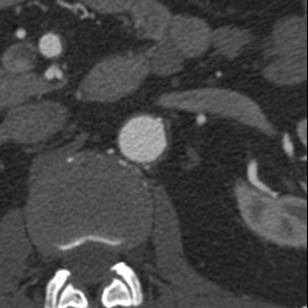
CT angiogram of the abdomen, axial slice.
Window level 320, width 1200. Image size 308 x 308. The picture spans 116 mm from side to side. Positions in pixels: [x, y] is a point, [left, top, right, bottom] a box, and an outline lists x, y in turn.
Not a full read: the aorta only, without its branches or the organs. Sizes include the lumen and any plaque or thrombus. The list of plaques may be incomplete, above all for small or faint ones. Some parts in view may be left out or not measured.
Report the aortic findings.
Abdominal aorta [120, 117, 165, 162]: single lumen, without aneurysm or stenosis, diameter about 18 mm. Contrast-filled lumen: about 490 HU.